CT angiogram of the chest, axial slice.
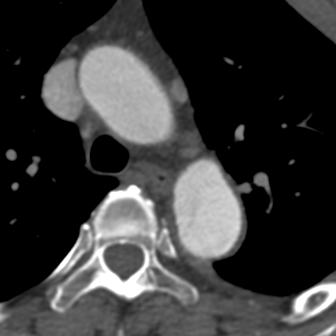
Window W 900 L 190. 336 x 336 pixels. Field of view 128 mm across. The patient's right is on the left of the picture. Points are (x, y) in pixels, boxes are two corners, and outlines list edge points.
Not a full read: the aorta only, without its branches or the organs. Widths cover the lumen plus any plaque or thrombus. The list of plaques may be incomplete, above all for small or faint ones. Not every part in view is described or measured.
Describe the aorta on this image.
Ascending aorta: (80, 46)-(172, 142)
- finding: single lumen, without aneurysm or stenosis
- size: about 26 mm wide, cut at a slant
- lumen: about 360 HU
Descending aorta: (173, 160)-(241, 256)
- finding: not aneurysmal, dissected or narrowed
- size: short axis about 25 mm (oblique cut)
- lumen: near 430 HU